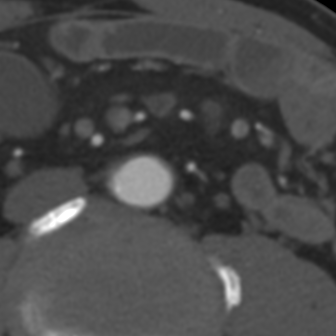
Axial CT angiogram image of the abdomen.
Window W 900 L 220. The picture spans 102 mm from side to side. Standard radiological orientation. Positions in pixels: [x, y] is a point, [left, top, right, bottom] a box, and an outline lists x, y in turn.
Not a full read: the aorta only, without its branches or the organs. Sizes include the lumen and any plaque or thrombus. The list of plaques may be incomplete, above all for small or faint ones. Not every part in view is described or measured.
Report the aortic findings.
Abdominal aorta [113, 158, 169, 206]: no aneurysm, dissection or stenosis, 18 x 15 mm. Lumen: near 340 HU.